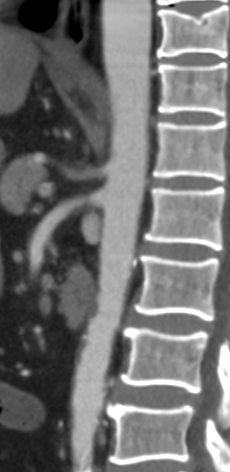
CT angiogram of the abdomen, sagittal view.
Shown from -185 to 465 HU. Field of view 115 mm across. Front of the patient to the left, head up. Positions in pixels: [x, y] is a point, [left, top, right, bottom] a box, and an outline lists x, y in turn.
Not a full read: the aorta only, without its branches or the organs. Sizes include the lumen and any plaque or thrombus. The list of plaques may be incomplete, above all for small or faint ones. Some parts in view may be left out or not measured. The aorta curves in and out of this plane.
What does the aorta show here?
Aorta from the descending thoracic part to the abdominal part outline [104, 0, 149, 0, 151, 7, 146, 183, 136, 263, 112, 336, 99, 421, 92, 437, 73, 437, 74, 421, 67, 419, 77, 373, 73, 360, 100, 291, 105, 213, 98, 201, 112, 156]: single lumen, without aneurysm or stenosis, up to about 23 mm wide on this picture. Non-calcified wall material: [78, 354]; outline [94, 302, 97, 308, 95, 315, 90, 317, 88, 311].